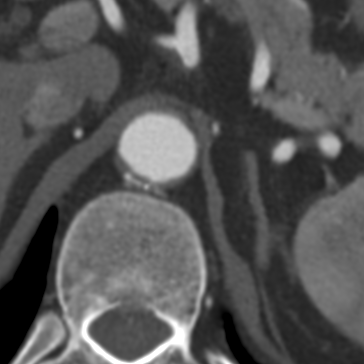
Transverse CT angiography image through the aorta.
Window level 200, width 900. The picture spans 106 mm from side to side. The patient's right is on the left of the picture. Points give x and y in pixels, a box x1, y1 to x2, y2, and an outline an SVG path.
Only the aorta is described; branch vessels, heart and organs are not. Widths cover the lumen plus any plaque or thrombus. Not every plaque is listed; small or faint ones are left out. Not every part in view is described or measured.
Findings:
Aorta outline M146 112L174 115L197 141L199 160L181 180L145 187L115 166L122 131Z: single lumen, without aneurysm or stenosis, about 23 mm across. Non-calcified wall material: (x=122, y=166), on the right posterior side.
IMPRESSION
No aneurysm, dissection or stenosis here. Atherosclerosis, with non-calcified plaque or thrombus.